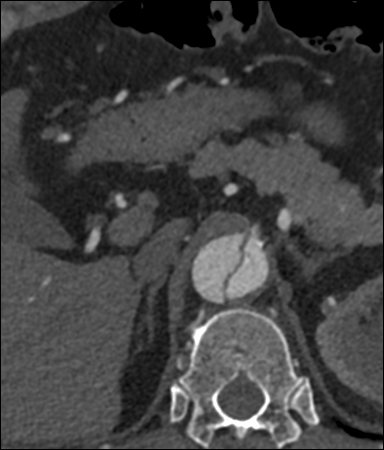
Axial CT angiography image of the aorta.
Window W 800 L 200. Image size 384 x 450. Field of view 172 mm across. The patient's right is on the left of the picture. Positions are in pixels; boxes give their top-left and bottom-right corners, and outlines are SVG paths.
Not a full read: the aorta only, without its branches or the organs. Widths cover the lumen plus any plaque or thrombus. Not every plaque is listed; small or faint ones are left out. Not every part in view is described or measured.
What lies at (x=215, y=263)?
False lumen of the aorta.
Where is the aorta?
Outline M232 236H254L261 243L266 261V275L257 287L240 296L213 300L204 296L195 285L194 262L209 243Z.
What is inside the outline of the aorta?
True lumen: outline M251 237L258 240L260 251L264 253L266 275L264 280L251 290L240 296L229 297L227 288L232 283L233 274L243 262L249 261L245 258V247Z, on the left side. False lumen: outline M232 236H242L237 245L239 258L222 280L219 289L221 300H213L204 296L195 285V260L209 243Z, along the right wall, near 280 HU.
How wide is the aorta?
Measuring 35 by 28 mm.
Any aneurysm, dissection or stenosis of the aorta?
Dissection, with two lumens.